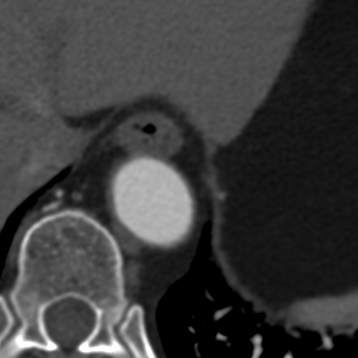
Transverse CT angiogram image through the chest.
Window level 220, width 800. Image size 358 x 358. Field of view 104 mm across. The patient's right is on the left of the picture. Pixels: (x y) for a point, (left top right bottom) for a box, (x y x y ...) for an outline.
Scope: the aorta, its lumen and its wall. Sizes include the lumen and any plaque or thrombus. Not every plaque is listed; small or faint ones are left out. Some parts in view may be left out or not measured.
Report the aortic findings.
Descending thoracic aorta outline (135 157 162 161 184 180 189 190 189 229 169 246 135 236 105 206 105 182): not aneurysmal, dissected or narrowed, short axis about 22 mm (oblique cut). Non-calcified plaque or thrombus: (109 201), on the right side, about 40 HU.